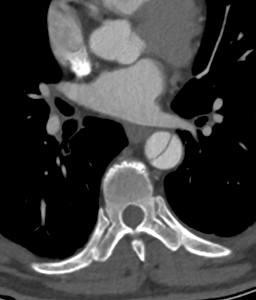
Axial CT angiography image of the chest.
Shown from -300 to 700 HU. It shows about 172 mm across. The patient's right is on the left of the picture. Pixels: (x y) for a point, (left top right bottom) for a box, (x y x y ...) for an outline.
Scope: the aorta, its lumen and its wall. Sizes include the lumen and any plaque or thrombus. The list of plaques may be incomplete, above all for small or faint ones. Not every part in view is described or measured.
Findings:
Proximal ascending aorta outline (111 22 124 22 129 29 130 35 140 42 138 55 132 61 122 62 116 58 108 58 92 48 93 34): not aneurysmal, dissected or narrowed, about 26 mm wide, cut at a slant. Patent lumen: about 360 HU.
Descending thoracic aorta outline (157 131 165 131 177 137 180 141 181 157 179 161 170 168 161 169 152 165 145 154 146 140): dissected, with a true and a false lumen, about 26 mm across. True lumen: (156 143), on the right anterior side. False lumen: outline (170 135 179 139 181 144 181 157 174 166 161 169 152 165 149 159 159 155 167 147), along the left posterior wall, near 420 HU.
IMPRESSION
Dissection of the descending thoracic aorta. The ascending aorta is spared here and on the rest of the scan: Stanford type B.